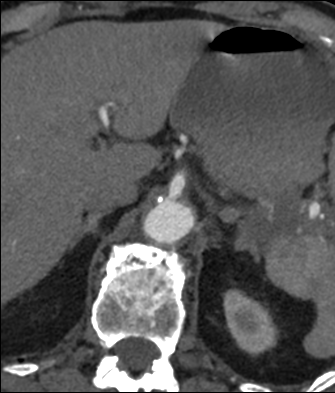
Axial CT angiogram image of the aorta.
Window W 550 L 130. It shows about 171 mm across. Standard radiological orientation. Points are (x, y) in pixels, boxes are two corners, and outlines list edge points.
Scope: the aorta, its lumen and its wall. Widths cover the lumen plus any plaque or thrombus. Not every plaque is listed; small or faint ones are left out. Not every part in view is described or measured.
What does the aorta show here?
Aorta (145, 199)-(192, 240): not aneurysmal, dissected or narrowed, 24 x 21 mm. Patent lumen: about 260 HU. Calcified plaque: (160, 199), on the right anterior side.